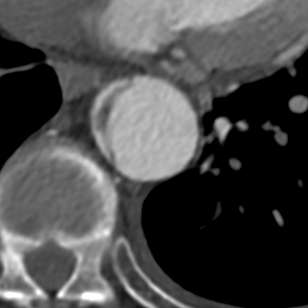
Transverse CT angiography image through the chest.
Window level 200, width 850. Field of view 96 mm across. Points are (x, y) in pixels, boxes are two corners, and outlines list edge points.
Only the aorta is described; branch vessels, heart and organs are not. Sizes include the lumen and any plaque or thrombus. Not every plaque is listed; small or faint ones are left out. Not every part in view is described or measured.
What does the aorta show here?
[{"segment": "descending thoracic aorta", "location": "(93, 76)-(197, 180)", "finding": "dissection, with two lumens", "size": "35 x 31 mm", "true lumen": "(101, 139), on the right side; outline (115, 80) (126, 83) (118, 87) (121, 98) (115, 99) (111, 94) (94, 112) (95, 98), on the right anterior side", "false lumen": "outline (136, 76) (166, 80) (182, 93) (195, 113) (197, 139) (193, 154) (177, 172) (163, 178) (140, 180) (123, 174) (106, 139) (108, 124) (114, 122) (110, 113) (123, 98) (120, 90), near 360 HU"}]